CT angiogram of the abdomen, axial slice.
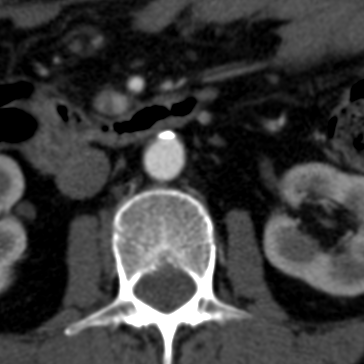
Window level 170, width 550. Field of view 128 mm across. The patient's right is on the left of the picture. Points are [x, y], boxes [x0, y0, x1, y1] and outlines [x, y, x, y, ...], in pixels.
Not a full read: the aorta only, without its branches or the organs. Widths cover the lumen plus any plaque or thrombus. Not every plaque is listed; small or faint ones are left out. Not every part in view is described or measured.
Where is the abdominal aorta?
[144, 130, 183, 178].
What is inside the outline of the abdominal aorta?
Patent lumen: [164, 159], about 300 HU. Non-calcified plaque or thrombus: [151, 139], on the right anterior side, near 40 HU. Wall calcification: [167, 134], on the anterior side.
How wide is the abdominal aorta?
Short axis about 14 mm (oblique cut).
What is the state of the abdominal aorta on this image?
Not aneurysmal, dissected or narrowed.